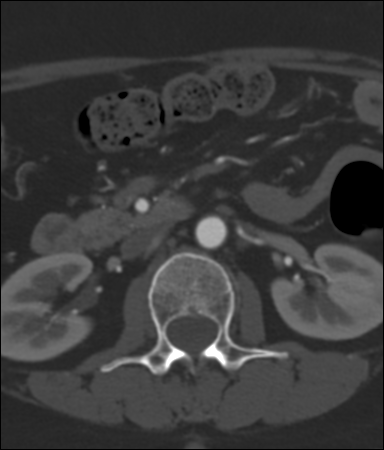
CT angiography of the abdomen, axial slice.
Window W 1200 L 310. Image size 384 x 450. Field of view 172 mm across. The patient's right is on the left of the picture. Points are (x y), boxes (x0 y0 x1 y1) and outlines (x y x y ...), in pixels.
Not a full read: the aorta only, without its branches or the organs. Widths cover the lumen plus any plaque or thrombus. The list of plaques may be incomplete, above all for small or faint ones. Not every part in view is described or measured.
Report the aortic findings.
Abdominal aorta: (197 216 225 246)
- finding: not aneurysmal, dissected or narrowed
- size: about 14 mm across